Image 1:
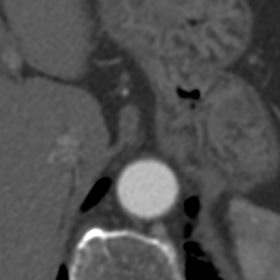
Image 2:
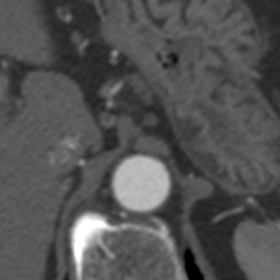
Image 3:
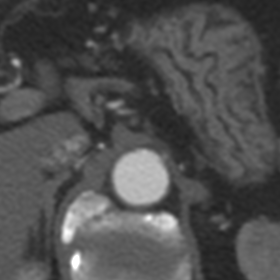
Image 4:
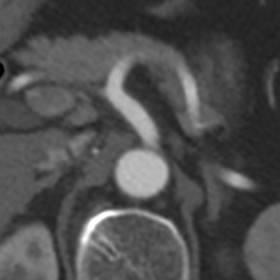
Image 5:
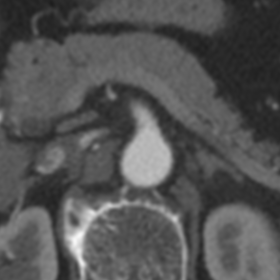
CT angiography of the aorta, axial stack going downward.
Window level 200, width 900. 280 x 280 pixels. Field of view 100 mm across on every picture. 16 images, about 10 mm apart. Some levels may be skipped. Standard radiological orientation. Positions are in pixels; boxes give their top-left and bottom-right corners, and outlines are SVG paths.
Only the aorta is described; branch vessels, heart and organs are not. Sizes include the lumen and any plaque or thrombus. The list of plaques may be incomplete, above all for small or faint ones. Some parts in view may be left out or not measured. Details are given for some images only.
Image 1. Aorta x1=118 y1=163 x2=176 y2=216: no aneurysm, dissection or stenosis, about 20 mm across.
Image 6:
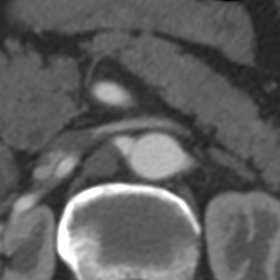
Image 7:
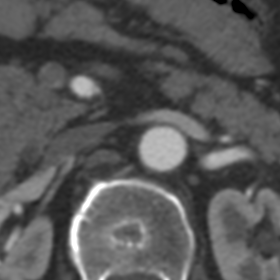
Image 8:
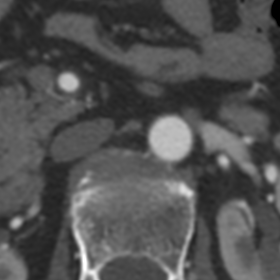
Image 7. Abdominal aorta x1=141 y1=129 x2=183 y2=169: single lumen, without aneurysm or stenosis, 16 x 15 mm.
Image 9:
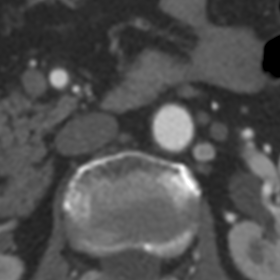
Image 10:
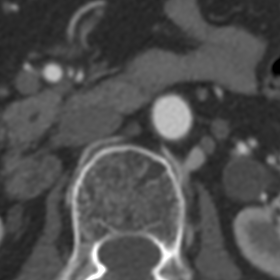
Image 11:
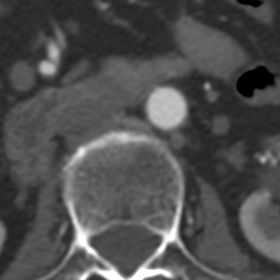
Image 11. Abdominal aorta x1=148 y1=89 x2=183 y2=126: single lumen, without aneurysm or stenosis, diameter about 14 mm.
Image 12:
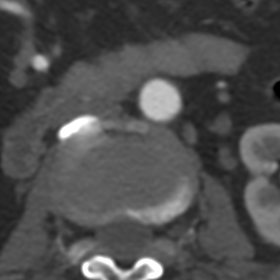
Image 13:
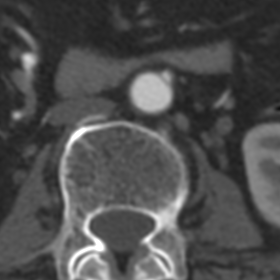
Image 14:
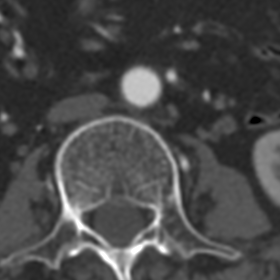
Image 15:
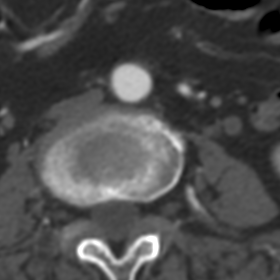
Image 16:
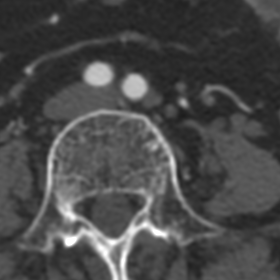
Image 15. Abdominal aorta x1=113 y1=65 x2=149 y2=100: not aneurysmal, dissected or narrowed, 13 x 12 mm.
Impression:
No aneurysm, dissection or stenosis on these images.